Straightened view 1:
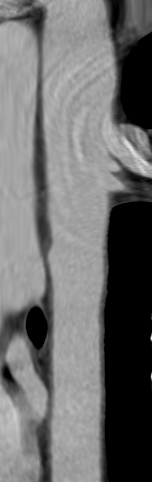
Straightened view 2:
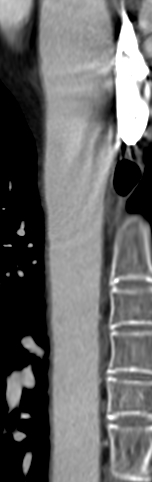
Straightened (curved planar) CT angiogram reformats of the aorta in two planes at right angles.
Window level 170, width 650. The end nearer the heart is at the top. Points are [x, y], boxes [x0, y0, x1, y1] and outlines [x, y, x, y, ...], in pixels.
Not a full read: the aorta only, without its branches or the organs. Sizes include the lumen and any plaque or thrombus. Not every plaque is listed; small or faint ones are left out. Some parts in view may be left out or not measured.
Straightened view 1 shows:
[{"segment": "aorta from the ascending part to the descending thoracic part", "location": "[39, 0, 130, 481]", "finding": "no dissection or stenosis seen"}]
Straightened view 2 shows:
[{"segment": "aorta from the ascending part to the descending thoracic part", "location": "[39, 0, 116, 481]", "finding": "no dissection or stenosis seen"}]
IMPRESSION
No dissection or stenosis here.